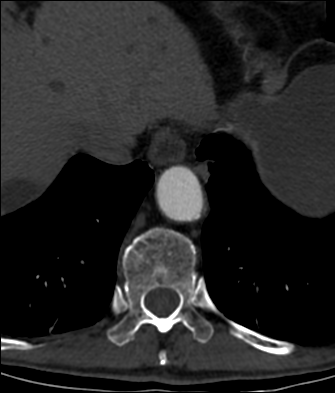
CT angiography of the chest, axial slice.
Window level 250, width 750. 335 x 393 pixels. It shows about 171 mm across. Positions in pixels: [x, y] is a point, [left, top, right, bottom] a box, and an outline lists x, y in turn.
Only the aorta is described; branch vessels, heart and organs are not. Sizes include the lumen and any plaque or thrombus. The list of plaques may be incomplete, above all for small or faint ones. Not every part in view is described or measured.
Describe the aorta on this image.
Descending aorta [157, 166, 202, 222]: single lumen, without aneurysm or stenosis, short axis about 23 mm (oblique cut).